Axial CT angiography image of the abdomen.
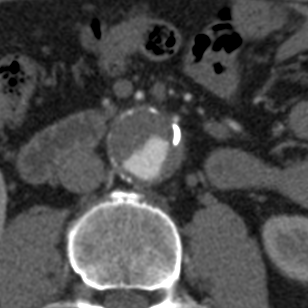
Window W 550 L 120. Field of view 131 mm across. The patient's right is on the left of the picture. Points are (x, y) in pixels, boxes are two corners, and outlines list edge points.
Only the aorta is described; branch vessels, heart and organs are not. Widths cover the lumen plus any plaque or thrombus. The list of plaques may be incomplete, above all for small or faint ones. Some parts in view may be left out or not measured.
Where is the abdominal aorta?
(110, 108)-(183, 184).
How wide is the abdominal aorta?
Diameter about 32 mm.
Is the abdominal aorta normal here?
Aneurysmal.
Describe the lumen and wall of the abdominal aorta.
Contrast-filled lumen: outline (155, 135) (167, 141) (169, 148) (159, 174) (150, 180) (141, 179) (126, 170) (122, 162), on the posterior side, about 240 HU. Non-calcified wall material: (128, 135), along the right anterior wall; (137, 180), on the posterior side; (172, 162), along the left posterior wall. Calcified plaque: (177, 134), on the left side.